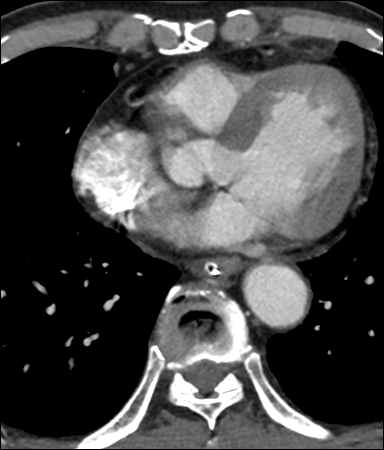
Axial CT angiogram image of the chest.
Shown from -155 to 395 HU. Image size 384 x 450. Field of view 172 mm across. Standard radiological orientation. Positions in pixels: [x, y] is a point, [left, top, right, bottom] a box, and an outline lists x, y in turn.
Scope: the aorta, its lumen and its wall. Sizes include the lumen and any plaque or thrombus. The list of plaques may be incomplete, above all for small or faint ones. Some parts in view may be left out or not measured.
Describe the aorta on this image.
Descending thoracic aorta [246, 266, 305, 324]: not aneurysmal, dissected or narrowed, measuring 29 by 25 mm. Lumen: about 260 HU.